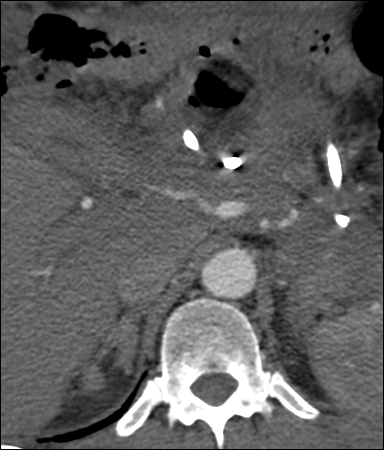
Transverse CT angiogram image through the aorta.
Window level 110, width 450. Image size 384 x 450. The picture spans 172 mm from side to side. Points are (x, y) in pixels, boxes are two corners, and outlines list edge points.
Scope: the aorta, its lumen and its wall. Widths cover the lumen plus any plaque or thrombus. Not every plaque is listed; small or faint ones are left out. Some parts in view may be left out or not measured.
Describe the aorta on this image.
Aorta (203, 248)-(255, 297): single lumen, without aneurysm or stenosis, diameter about 24 mm. Lumen: about 200 HU.